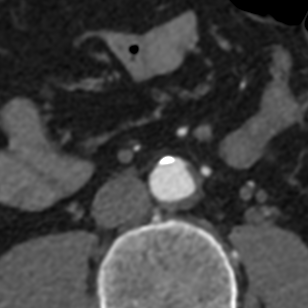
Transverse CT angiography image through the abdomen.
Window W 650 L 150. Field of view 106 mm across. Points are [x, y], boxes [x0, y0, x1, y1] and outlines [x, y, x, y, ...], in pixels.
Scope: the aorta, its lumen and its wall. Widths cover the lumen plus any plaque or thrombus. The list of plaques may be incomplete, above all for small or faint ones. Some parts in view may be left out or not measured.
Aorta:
Abdominal aorta outline [162, 157, 178, 157, 186, 165, 194, 181, 194, 189, 186, 197, 162, 201, 152, 193, 150, 175]: single lumen, without aneurysm or stenosis, about 15 mm across. Wall calcification: [167, 159], on the anterior side.
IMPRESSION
No aneurysm, dissection or stenosis here. Aortic wall calcification.